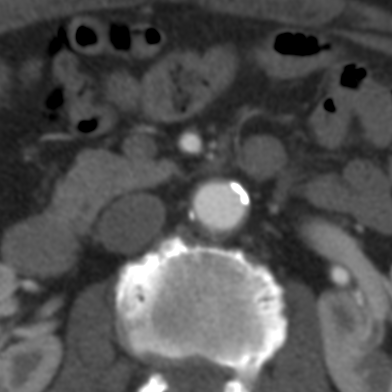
CT angiogram of the abdomen, axial slice.
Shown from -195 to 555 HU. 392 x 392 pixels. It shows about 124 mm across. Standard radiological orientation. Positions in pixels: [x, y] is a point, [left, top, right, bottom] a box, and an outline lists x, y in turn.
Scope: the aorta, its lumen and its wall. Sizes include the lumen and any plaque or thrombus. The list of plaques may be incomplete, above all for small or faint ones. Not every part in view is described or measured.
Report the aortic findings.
Abdominal aorta outline [210, 175, 233, 180, 248, 193, 244, 214, 220, 236, 203, 234, 187, 212, 190, 195]: single lumen, without aneurysm or stenosis, measuring 20 by 18 mm. Contrast-filled lumen: outline [205, 184, 224, 184, 235, 195, 235, 201, 244, 210, 235, 225, 214, 230, 198, 219, 194, 197], near 340 HU. Non-calcified plaque or thrombus: [206, 230], on the right posterior side; [216, 179], on the anterior side. Calcified plaque: [244, 198], along the left anterior wall.